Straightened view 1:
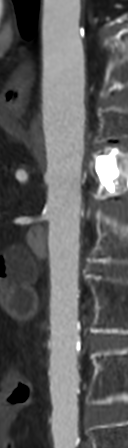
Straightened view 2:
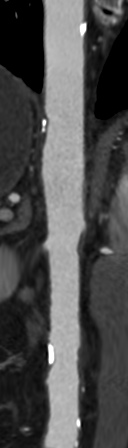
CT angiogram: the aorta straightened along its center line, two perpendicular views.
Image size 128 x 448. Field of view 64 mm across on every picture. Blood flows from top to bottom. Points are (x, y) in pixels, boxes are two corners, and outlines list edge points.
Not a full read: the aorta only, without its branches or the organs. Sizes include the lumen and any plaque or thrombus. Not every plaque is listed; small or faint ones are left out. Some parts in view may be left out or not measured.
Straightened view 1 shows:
Aorta from the descending thoracic part to the abdominal part: (42, 0)-(86, 447)
- finding: no aneurysm, dissection or stenosis
- size: up to about 20 mm wide on this picture
- non-calcified plaque or thrombus: outline (79, 0) (83, 0) (84, 5) (82, 24) (78, 22) (81, 3)
- wall calcification: (44, 211); (77, 390); (77, 441); (78, 326); (78, 346); (82, 32)
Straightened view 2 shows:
Aorta from the descending thoracic part to the abdominal part: (41, 0)-(87, 447)
- finding: no aneurysm, dissection or stenosis
- size: up to about 20 mm wide on this picture
- non-calcified plaque or thrombus: (79, 246); (80, 382)
- wall calcification: (44, 122); (51, 358); (83, 28)
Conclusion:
No aneurysm, dissection or stenosis here. Atherosclerosis, with calcified plaque and non-calcified plaque or thrombus.